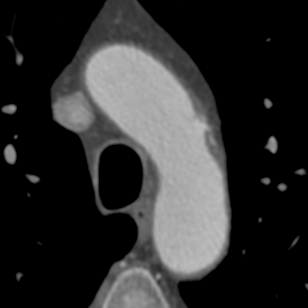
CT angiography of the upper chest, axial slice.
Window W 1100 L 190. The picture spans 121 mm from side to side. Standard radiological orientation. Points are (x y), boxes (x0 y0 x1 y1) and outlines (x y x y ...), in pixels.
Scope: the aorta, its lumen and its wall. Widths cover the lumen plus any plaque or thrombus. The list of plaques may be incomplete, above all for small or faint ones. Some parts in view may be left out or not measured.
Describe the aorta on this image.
[{"segment": "aortic arch", "location": "outline (113 46 137 49 161 65 181 89 198 102 200 116 209 127 221 154 224 162 221 183 226 230 219 254 198 270 174 270 160 256 155 241 155 208 164 176 152 154 90 92 87 84 90 60 97 53)", "finding": "not aneurysmal, dissected or narrowed", "size": "seen along its length, about 28 mm in width", "contrast-filled lumen": "near 380 HU", "non-calcified wall material": "(196 107); outline (204 140 221 154 224 162 222 172 204 145)"}]